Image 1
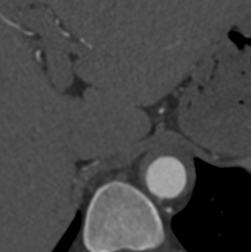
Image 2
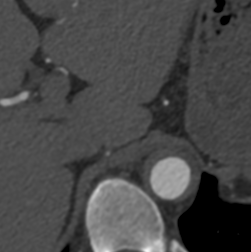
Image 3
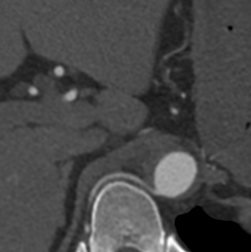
Axial CT angiography series of the aorta from top to bottom.
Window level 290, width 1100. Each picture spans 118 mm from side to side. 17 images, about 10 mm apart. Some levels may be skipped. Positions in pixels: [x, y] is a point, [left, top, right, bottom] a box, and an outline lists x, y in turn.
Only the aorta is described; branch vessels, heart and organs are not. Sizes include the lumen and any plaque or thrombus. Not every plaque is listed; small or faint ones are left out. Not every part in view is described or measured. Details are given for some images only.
Image 3. Aorta [144, 145, 195, 197]: non-enhancing wall thickening beside the lumen, about 25 mm across. Patent lumen: [174, 174], 65% of the cross-section. Wall thickening: [153, 159], on the right anterior side.
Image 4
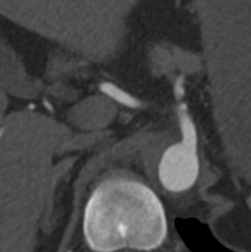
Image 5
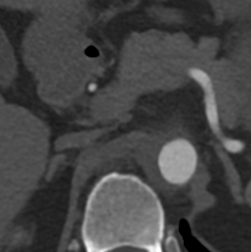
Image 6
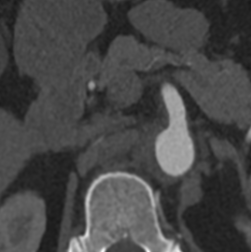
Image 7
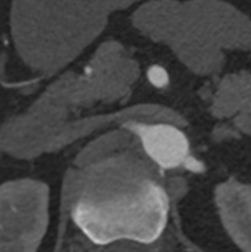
Image 7. Abdominal aorta [137, 124, 194, 168]: not aneurysmal, dissected or narrowed, short axis about 18 mm (oblique cut).
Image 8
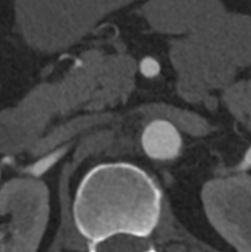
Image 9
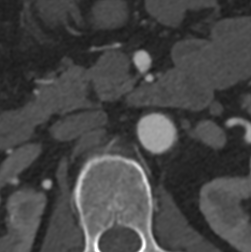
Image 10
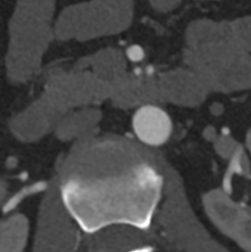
Image 8. Abdominal aorta [142, 120, 180, 158]: not aneurysmal, dissected or narrowed, diameter about 19 mm.
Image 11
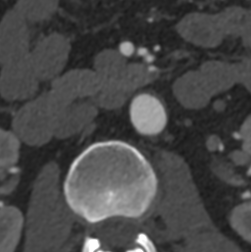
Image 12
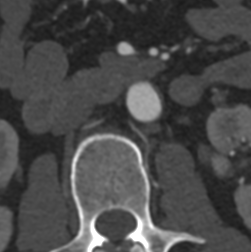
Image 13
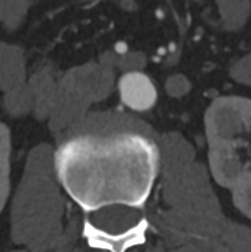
Image 13. Abdominal aorta [120, 73, 156, 109]: no aneurysm, dissection or stenosis, 19 x 16 mm.
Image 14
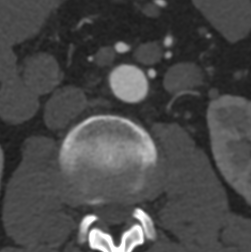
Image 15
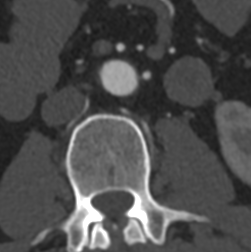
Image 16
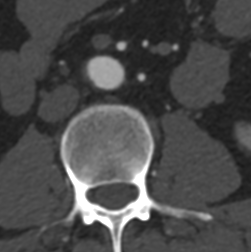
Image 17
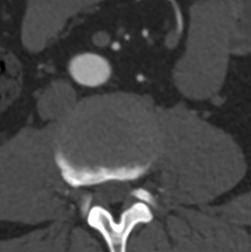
Image 15. Abdominal aorta [101, 60, 136, 94]: single lumen, without aneurysm or stenosis, 18 x 16 mm.
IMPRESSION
Non-enhancing wall thickening of the aorta, seen from images 1 to 3. Mild dilatation of the aorta, seen on image 6. Non-calcified plaque or thrombus.